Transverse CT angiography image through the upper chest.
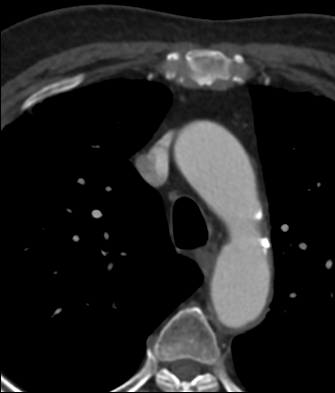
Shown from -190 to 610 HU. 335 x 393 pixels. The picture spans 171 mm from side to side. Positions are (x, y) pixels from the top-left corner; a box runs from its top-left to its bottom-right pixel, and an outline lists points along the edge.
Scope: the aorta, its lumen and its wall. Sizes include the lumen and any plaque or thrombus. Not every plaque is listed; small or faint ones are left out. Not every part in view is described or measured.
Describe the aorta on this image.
Aortic arch: outline (195, 122) (210, 122) (222, 127) (244, 151) (262, 210) (256, 230) (269, 241) (265, 255) (269, 271) (265, 303) (252, 320) (239, 326) (224, 324) (219, 319) (211, 294) (221, 244) (231, 237) (231, 231) (177, 163) (178, 136)
- finding: single lumen, without aneurysm or stenosis
- size: seen along its length, about 32 mm in width
- calcified plaque: (259, 215); (265, 243)